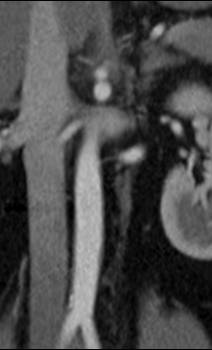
CT angiography of the abdomen, coronal view.
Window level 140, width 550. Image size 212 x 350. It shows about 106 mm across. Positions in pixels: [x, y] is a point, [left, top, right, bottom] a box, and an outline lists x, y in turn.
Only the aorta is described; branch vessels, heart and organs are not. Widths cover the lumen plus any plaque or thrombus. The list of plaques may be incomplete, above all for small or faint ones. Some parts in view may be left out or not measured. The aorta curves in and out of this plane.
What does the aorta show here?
Abdominal aorta outline [89, 136, 96, 137, 95, 152, 101, 201, 101, 243, 91, 306, 93, 329, 83, 329, 80, 325, 74, 329, 63, 329, 67, 316, 70, 314, 68, 311, 70, 295, 74, 293, 77, 229, 76, 177, 81, 153]: unremarkable, greatest width here about 12 mm.